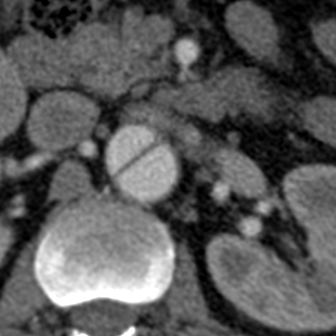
Transverse CT angiography image through the abdomen.
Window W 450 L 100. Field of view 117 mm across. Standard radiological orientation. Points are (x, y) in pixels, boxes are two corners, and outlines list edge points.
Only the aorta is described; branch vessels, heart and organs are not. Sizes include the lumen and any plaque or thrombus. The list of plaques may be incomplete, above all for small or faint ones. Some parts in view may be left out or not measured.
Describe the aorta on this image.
Abdominal aorta (107, 125)-(175, 201): dissected, with a true and a false lumen, 28 x 22 mm. True lumen: outline (124, 125) (146, 127) (154, 135) (110, 172) (107, 148) (111, 138), on the right anterior side. False lumen: (150, 176), on the left posterior side, near 180 HU.